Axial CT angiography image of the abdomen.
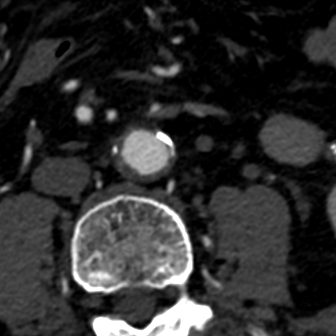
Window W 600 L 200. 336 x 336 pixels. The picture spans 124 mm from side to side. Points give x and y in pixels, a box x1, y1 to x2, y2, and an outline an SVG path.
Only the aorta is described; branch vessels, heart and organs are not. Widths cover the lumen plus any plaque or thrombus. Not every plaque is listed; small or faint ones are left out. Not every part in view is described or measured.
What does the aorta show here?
Abdominal aorta outline M139 122L157 125L174 144V157L169 166L158 177L147 181L128 177L117 166L114 155L117 137L129 125Z: thickened wall, lumen only mildly narrowed, measuring 22 by 22 mm. Contrast-filled lumen: (x=144, y=152), taking 55% of the vessel's area, near 300 HU. Non-calcified plaque or thrombus: outline M118 154L140 175H150L159 170L161 174L147 181L132 179L117 166L115 156Z, on the right posterior side; outline M139 122L154 124L155 127L130 132L122 147L115 143L129 125Z, along the right anterior wall. Wall calcification: (x=163, y=137), on the left side.